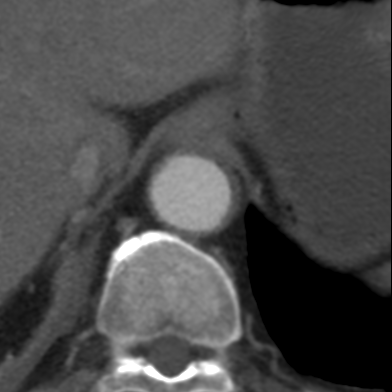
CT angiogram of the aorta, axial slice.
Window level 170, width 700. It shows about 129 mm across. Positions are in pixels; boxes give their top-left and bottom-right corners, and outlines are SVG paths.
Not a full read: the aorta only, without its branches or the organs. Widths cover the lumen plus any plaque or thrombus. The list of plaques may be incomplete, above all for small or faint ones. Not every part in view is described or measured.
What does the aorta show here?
Aorta: outline M177 156L214 158L232 172L238 187V204L232 218L222 228L208 234H191L160 216L152 200L154 179Z
- finding: not aneurysmal, dissected or narrowed
- size: about 27 mm across
- non-calcified plaque or thrombus: outline M217 162H222L232 172L238 187L236 210L223 227L219 222L229 204V185L216 166Z, along the left wall, about 50 HU